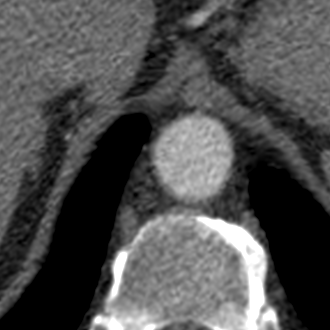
Transverse CT angiogram image through the aorta.
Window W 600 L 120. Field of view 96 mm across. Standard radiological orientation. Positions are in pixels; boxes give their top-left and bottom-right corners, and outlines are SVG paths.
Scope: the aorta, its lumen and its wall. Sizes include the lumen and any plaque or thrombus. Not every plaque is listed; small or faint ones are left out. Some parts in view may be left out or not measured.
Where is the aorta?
Outline M186 117L213 120L223 130L230 148L225 176L206 197L178 195L157 167V143Z.
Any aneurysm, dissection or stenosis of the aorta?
No aneurysm, dissection or stenosis.
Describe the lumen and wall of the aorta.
Patent lumen: near 220 HU.
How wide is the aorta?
About 23 mm across.